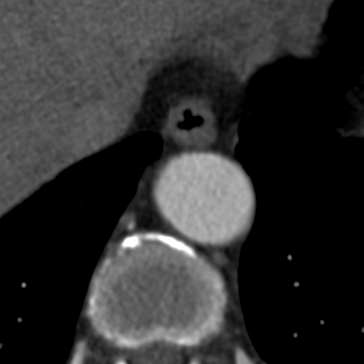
Axial CT angiography image of the chest.
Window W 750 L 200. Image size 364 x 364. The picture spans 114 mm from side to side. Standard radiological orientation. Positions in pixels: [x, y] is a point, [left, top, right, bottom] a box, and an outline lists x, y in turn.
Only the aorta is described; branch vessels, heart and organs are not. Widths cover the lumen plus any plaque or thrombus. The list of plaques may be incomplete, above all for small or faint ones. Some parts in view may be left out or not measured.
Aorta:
Descending thoracic aorta outline [193, 153, 219, 156, 247, 181, 251, 204, 245, 223, 236, 234, 221, 242, 201, 242, 187, 236, 165, 216, 156, 199, 158, 182, 167, 167]: no aneurysm, dissection or stenosis, diameter about 29 mm.
Summary:
No aneurysm, dissection or stenosis here.